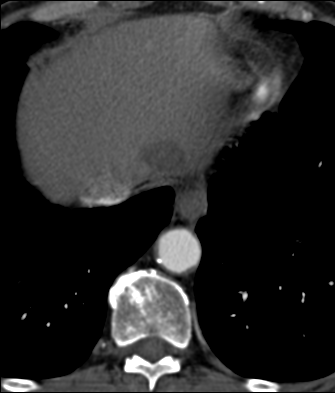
Axial CT angiography image of the chest.
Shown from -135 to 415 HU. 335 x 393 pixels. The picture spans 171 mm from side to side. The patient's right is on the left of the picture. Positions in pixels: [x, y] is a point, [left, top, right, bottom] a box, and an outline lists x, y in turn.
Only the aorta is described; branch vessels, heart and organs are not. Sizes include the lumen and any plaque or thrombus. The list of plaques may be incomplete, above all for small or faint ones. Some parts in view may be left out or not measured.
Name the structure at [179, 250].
Lumen of the descending thoracic aorta.
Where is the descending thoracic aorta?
[155, 227, 201, 273].
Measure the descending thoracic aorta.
Diameter about 24 mm.
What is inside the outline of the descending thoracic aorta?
Lumen: [179, 250], about 270 HU. Non-calcified wall material: [157, 249], on the right side. Wall calcification: [159, 260], on the right posterior side.
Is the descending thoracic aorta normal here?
Not aneurysmal, dissected or narrowed.